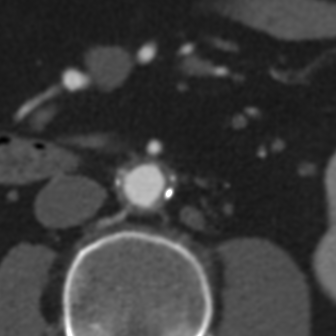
Transverse CT angiogram image through the abdomen.
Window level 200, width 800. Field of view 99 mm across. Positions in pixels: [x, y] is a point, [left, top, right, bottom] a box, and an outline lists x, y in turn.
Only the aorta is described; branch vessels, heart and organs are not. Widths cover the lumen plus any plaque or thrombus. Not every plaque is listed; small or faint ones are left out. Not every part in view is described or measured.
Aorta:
Abdominal aorta [117, 157, 173, 211]: not aneurysmal, dissected or narrowed, measuring 17 by 16 mm. Lumen: [143, 185]. Non-calcified wall material: [160, 203], on the left posterior side, near 90 HU. Wall calcification: [168, 193], along the left wall.
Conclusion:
No aneurysm, dissection or stenosis here. Atherosclerosis, with calcified plaque and non-calcified plaque or thrombus.